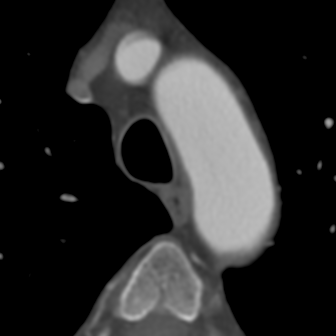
Axial CT angiogram image of the upper chest.
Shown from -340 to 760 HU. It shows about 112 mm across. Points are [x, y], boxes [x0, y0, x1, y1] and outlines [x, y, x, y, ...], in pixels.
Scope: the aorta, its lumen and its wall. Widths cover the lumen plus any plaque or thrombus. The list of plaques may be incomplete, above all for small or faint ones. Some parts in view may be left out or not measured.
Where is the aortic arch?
[158, 62, 271, 249].
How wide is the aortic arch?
Seen along its length, about 25 mm in width.
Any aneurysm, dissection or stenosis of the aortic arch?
Not aneurysmal, dissected or narrowed.
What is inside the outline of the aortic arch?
Lumen: about 430 HU.